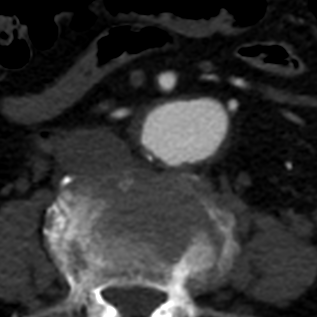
CT angiogram of the abdomen, axial slice.
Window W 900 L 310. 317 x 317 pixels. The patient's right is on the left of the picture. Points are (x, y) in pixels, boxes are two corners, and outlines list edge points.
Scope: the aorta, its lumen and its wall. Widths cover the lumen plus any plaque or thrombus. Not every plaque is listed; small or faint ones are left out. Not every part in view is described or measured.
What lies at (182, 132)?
Contrast-filled lumen of the abdominal aorta.
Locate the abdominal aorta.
(136, 95)-(233, 167).
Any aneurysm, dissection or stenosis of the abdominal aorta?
Single lumen, without aneurysm or stenosis.
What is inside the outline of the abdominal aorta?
Contrast-filled lumen: outline (199, 99) (219, 104) (227, 117) (227, 127) (210, 154) (173, 165) (145, 147) (142, 128) (154, 109) (173, 102) (192, 104). Non-calcified wall material: (225, 141), on the left side, about 30 HU.